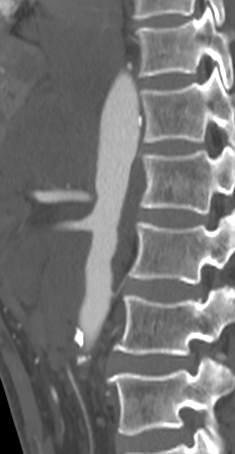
CT angiography of the abdomen, sagittal view.
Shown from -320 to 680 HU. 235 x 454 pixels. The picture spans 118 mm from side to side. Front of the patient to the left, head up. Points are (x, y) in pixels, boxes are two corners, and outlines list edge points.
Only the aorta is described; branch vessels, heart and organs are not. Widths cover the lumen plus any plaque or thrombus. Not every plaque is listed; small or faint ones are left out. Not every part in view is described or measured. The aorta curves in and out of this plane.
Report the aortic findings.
Aorta from the diaphragm to the abdominal part outline (126, 63) (133, 65) (137, 78) (133, 84) (142, 124) (116, 227) (115, 256) (109, 264) (114, 282) (108, 309) (92, 344) (80, 346) (74, 338) (86, 295) (101, 117) (115, 76): single lumen, without aneurysm or stenosis, up to about 20 mm wide on this picture. Non-calcified plaque or thrombus: (131, 74). Calcified plaque: (79, 338); (139, 119).